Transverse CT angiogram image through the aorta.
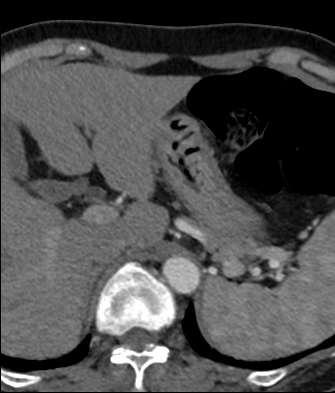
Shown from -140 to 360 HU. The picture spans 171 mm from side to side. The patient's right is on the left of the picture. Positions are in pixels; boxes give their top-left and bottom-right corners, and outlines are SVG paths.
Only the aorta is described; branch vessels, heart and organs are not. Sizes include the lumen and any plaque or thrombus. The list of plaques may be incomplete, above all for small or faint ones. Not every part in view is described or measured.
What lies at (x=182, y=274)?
Patent lumen of the aorta.
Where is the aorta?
Outline M178 258H184L197 269V284L189 291L177 290L165 274L166 262L169 259Z.
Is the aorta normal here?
Not aneurysmal, dissected or narrowed.
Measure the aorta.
About 15 mm wide, cut at a slant.
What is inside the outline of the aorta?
Patent lumen: about 210 HU.